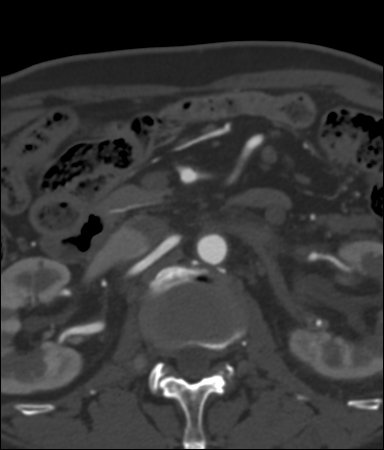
CT angiogram of the abdomen, axial slice.
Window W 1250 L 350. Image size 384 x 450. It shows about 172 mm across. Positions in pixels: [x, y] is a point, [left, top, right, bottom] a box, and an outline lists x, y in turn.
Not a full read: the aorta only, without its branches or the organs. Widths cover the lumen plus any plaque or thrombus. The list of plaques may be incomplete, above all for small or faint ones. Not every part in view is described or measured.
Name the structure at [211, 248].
Patent lumen of the abdominal aorta.
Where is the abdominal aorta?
[197, 234, 225, 263].
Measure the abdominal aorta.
Measuring 14 by 13 mm.
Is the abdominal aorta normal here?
Single lumen, without aneurysm or stenosis.
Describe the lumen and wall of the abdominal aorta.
Patent lumen: near 610 HU.